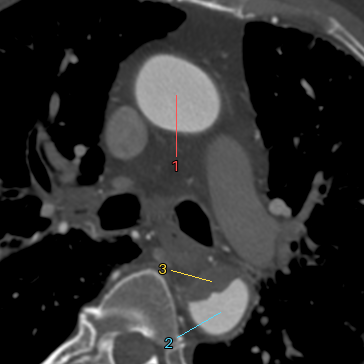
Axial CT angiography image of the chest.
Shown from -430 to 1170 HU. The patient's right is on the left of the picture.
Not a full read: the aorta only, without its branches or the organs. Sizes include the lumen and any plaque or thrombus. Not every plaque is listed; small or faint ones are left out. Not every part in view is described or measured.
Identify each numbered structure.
1. Lumen of the ascending aorta.
2. Lumen of the descending thoracic aorta.
3. Wall thickening in the descending thoracic aorta.
Non-enhancing wall thickening of the descending thoracic aorta.